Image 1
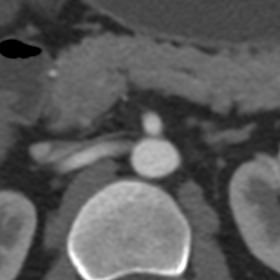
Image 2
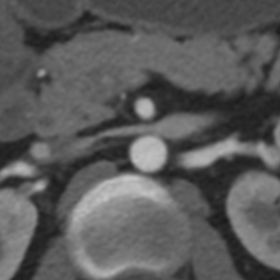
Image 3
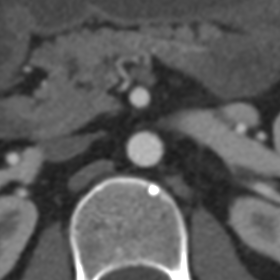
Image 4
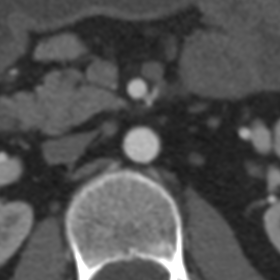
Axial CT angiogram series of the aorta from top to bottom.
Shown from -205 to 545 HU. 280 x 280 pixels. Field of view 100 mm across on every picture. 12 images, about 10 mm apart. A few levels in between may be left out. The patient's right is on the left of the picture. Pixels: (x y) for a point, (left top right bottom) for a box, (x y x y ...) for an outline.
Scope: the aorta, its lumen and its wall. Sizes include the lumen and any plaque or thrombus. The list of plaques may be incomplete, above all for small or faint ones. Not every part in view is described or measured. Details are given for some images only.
Image 3. Abdominal aorta (128 133 161 164): normal, measuring 12 by 11 mm.
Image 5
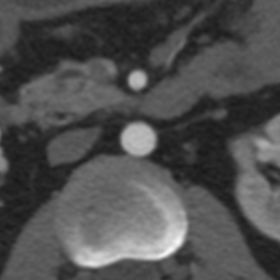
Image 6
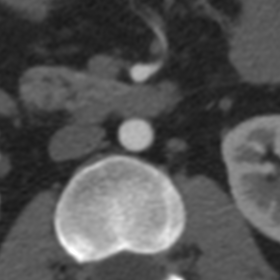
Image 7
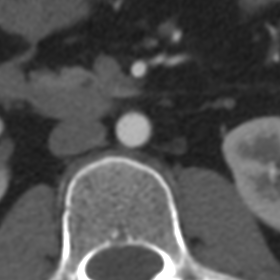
Image 7. Abdominal aorta (118 115 147 144): normal, 11 x 11 mm.
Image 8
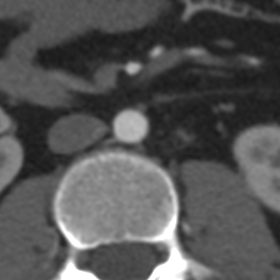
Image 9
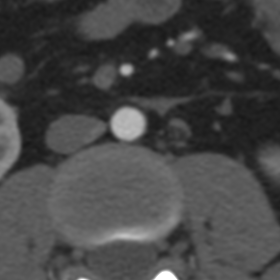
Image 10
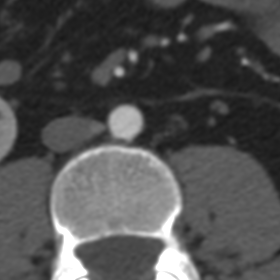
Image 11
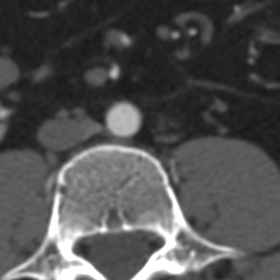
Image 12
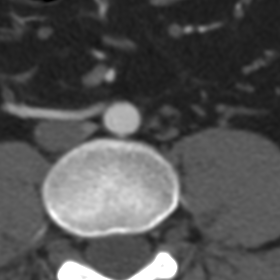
Image 12. Abdominal aorta (105 103 138 132): normal, measuring 12 by 11 mm.
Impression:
Normal aorta on these images.